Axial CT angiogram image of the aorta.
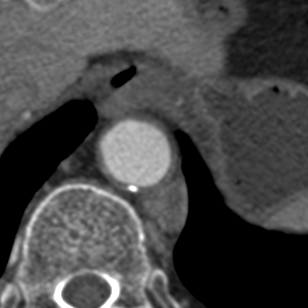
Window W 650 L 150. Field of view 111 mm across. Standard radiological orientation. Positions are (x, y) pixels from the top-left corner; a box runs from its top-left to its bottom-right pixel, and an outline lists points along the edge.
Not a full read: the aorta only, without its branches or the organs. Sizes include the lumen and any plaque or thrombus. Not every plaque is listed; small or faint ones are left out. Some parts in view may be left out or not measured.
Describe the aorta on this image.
[{"segment": "aorta", "location": "(104, 121)-(168, 189)", "finding": "no aneurysm, dissection or stenosis", "size": "about 24 mm across", "calcified plaque": "(133, 188), along the posterior wall"}]